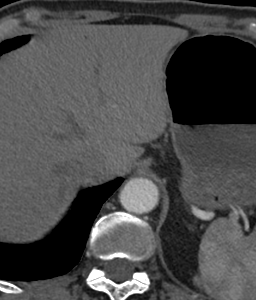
CT angiography of the aorta, axial slice.
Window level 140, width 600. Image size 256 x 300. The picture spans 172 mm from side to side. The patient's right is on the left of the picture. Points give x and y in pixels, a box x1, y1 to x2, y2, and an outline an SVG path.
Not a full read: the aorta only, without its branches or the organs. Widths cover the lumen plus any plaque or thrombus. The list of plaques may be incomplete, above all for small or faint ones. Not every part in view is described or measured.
Findings:
Aorta x1=121 y1=179 x2=157 y2=212: no aneurysm, dissection or stenosis, about 24 mm across.
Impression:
No aneurysm, dissection or stenosis here.